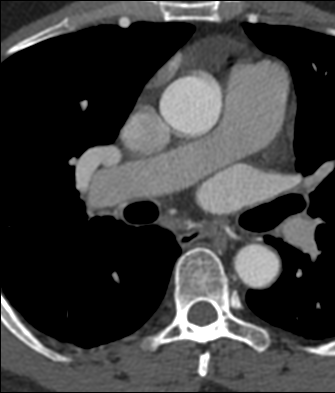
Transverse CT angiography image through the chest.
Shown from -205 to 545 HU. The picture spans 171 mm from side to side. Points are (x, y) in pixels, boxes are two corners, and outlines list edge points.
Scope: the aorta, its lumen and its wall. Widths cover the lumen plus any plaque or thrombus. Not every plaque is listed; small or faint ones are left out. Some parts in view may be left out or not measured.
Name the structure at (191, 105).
Contrast-filled lumen of the ascending aorta.
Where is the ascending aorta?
(161, 77)-(220, 133).
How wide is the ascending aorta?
31 x 29 mm.
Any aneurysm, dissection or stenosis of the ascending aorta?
Single lumen, without aneurysm or stenosis.
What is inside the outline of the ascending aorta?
Contrast-filled lumen: near 340 HU.
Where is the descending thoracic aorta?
(234, 244)-(278, 287).
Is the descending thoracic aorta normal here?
Unremarkable.
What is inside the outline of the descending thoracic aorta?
Contrast-filled lumen: about 340 HU.
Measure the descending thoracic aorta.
23 x 22 mm.